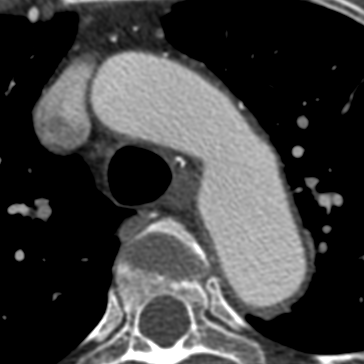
CT angiogram of the upper chest, axial slice.
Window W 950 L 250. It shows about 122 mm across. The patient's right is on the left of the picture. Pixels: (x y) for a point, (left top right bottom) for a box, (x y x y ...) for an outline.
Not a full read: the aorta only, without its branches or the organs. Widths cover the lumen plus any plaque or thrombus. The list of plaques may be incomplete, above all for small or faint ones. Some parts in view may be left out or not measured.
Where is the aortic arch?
Outline (124 52 165 58 197 74 230 101 250 131 274 155 304 258 302 280 281 301 271 305 246 303 229 282 199 209 205 162 188 151 117 131 95 112 91 100 93 79 108 58).
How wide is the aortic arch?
Seen along its length, about 28 mm in width.
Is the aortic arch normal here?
No aneurysm, dissection or stenosis.
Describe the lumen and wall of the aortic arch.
Lumen: about 420 HU.